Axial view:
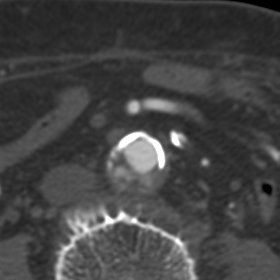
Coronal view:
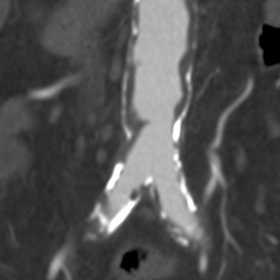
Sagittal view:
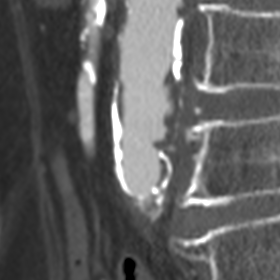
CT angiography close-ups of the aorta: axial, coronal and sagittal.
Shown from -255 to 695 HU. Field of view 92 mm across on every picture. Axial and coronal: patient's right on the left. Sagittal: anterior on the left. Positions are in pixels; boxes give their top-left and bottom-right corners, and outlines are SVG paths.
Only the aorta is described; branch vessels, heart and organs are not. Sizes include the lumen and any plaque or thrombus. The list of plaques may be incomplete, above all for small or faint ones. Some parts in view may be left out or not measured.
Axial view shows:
Abdominal aorta x1=107 y1=132 x2=167 y2=192: stenosis, diameter about 20 mm. Lumen: outline M139 140L146 142L156 156V165L145 174L130 166L123 155L126 146Z, on the left anterior side, 25% of the cross-section. Non-calcified plaque or thrombus: outline M120 156L148 185L149 173L154 168L167 174L165 182L153 192L122 190L123 183L118 177H131L126 167L115 165Z, along the posterior wall, about 80 HU. Calcified plaque: (x=129, y=138), on the anterior side.
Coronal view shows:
Abdominal aorta x1=104 y1=0 x2=199 y2=194: stenosis, up to about 22 mm wide on this picture. Lumen: (x=159, y=55). Non-calcified plaque or thrombus: (x=134, y=122); (x=192, y=36). Calcified plaque: (x=116, y=173); (x=176, y=129); (x=176, y=157).
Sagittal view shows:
Abdominal aorta x1=110 y1=0 x2=199 y2=211: luminal narrowing, greatest width here about 23 mm. Lumen: (x=145, y=64). Non-calcified plaque or thrombus: (x=171, y=133); (x=174, y=87). Calcified plaque: (x=116, y=126); (x=154, y=190); (x=177, y=50).
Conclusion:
Stenosis of the abdominal aorta. Calcified plaque.